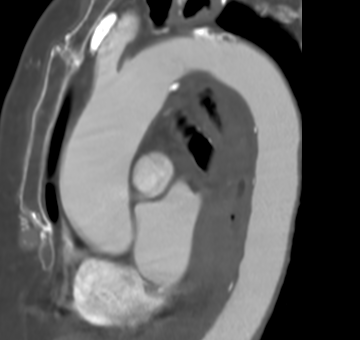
CT angiography, oblique sagittal view along the aortic arch.
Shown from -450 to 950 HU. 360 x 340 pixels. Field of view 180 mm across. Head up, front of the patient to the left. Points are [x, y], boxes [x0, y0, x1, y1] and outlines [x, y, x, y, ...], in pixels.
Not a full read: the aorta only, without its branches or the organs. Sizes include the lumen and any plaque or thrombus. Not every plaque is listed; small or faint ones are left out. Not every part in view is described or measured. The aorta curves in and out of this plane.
FINDINGS
Aorta from the ascending part to the descending thoracic part [60, 28, 301, 339]: not aneurysmal, dissected or narrowed, up to about 34 mm wide on this picture. Non-calcified wall material: [240, 256]; [249, 195]; [285, 264]. Calcified plaque: [174, 86]; [200, 32].
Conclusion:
No aneurysm, dissection or stenosis here. Atherosclerosis, with calcified and non-calcified wall material.